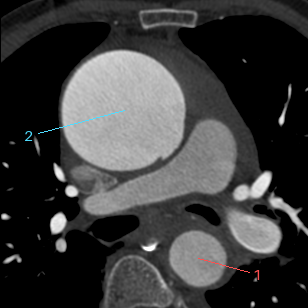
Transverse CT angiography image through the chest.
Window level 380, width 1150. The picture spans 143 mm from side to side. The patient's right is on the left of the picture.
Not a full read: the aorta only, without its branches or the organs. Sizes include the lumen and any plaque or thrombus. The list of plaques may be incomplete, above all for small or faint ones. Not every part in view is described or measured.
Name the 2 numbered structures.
1. Lumen of the descending aorta.
2. Lumen of the ascending aorta.
Aneurysm of the ascending aorta.